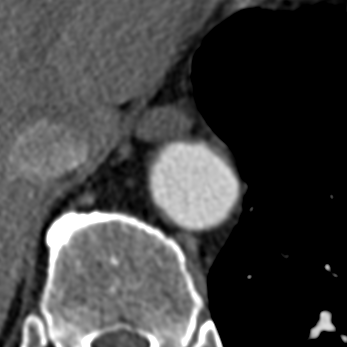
CT angiography of the chest, axial slice.
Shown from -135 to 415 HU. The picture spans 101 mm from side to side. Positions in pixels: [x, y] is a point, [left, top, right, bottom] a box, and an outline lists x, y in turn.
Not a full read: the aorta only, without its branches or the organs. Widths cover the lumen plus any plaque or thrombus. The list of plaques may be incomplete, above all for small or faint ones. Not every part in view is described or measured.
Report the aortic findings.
Descending thoracic aorta [153, 144, 237, 226]: single lumen, without aneurysm or stenosis, measuring 26 by 22 mm.